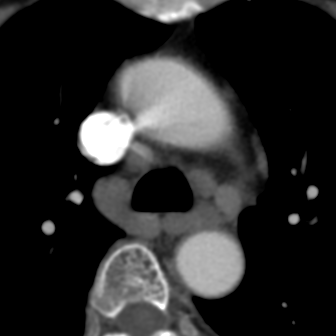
Transverse CT angiogram image through the chest.
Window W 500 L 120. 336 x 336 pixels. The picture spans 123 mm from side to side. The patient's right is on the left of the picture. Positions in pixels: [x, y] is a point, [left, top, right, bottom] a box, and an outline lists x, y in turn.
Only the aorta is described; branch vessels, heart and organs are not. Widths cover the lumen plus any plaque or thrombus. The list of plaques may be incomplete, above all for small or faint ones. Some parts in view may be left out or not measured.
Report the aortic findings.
Ascending aorta: outline [148, 60, 171, 60, 189, 69, 208, 86, 226, 117, 226, 129, 215, 140, 205, 144, 171, 142, 163, 140, 154, 129, 143, 129, 137, 123, 139, 106, 122, 93, 122, 77, 130, 67]
- finding: single lumen, without aneurysm or stenosis
- size: about 26 mm wide, cut at a slant
- lumen: near 220 HU
Descending aorta: outline [201, 233, 224, 235, 235, 246, 241, 259, 237, 279, 217, 294, 205, 294, 191, 287, 177, 266, 177, 256, 183, 244]
- finding: not aneurysmal, dissected or narrowed
- size: diameter about 23 mm
- lumen: near 220 HU